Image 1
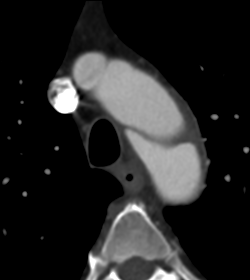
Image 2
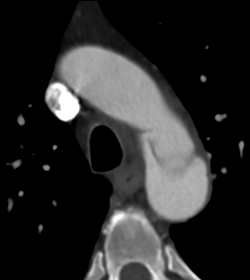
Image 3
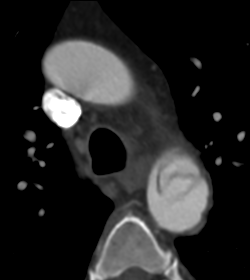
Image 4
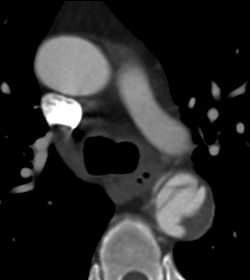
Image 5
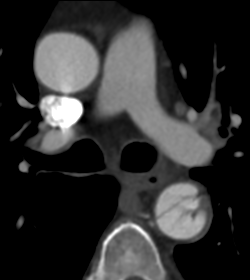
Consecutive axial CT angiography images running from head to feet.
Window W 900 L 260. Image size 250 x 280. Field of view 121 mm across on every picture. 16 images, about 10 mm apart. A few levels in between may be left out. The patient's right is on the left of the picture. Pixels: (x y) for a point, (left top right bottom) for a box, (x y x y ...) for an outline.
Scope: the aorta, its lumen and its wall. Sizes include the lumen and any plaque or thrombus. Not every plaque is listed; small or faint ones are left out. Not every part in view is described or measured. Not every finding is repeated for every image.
Image 4. Ascending aorta (35 36 110 97): not aneurysmal, dissected or narrowed, short axis about 29 mm (oblique cut). Descending aorta (152 173 211 236): dissected, with a true and a false lumen, 32 x 29 mm. True lumen: (174 183), on the anterior side. False lumen: (182 204), near 400 HU. Non-calcified wall material: (195 225), on the left posterior side.
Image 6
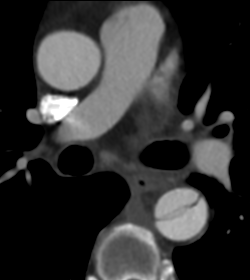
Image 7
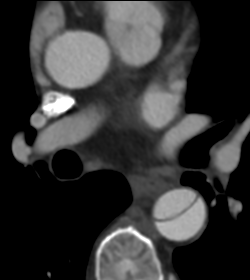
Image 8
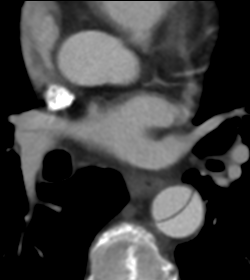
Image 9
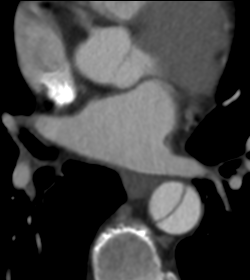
Image 6. Ascending aorta (39 33 99 88): single lumen, without aneurysm or stenosis, about 28 mm across. Descending aorta (154 188 207 240): dissection, with two lumens, measuring 27 by 26 mm. True lumen: (175 202), on the right anterior side. False lumen: (180 227), along the posterior wall, near 430 HU.
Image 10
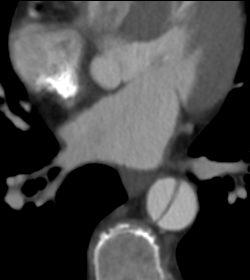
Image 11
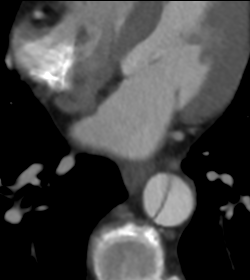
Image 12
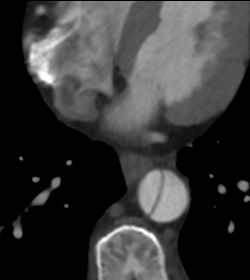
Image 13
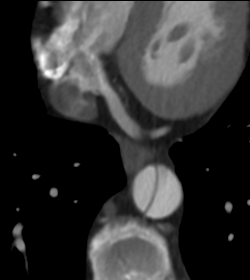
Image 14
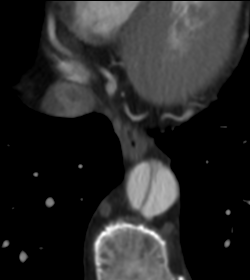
Image 14. Aorta (126 162 178 216): dissected, with a true and a false lumen, 27 x 25 mm. True lumen: (139 182), along the right anterior wall. False lumen: (163 191), along the left posterior wall, near 400 HU.
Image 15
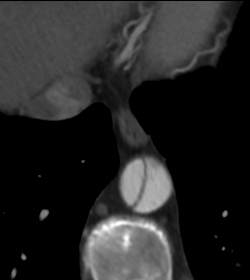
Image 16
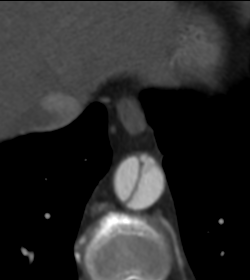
Image 16. Aorta (114 155 164 210): dissected, with a true and a false lumen, 27 x 25 mm. True lumen: (126 178), on the right side. False lumen: (151 184), along the left posterior wall, near 430 HU.
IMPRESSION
Dissection of the aortic arch and descending aorta, seen from images 1 to 16, widest on image 3 (short axis about 30 mm). Stanford type B dissection, since the ascending aorta is not involved.